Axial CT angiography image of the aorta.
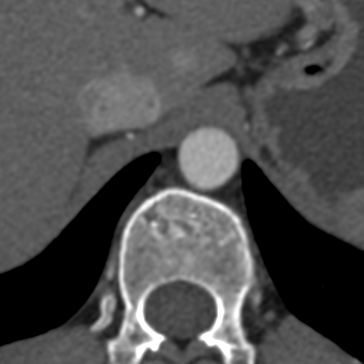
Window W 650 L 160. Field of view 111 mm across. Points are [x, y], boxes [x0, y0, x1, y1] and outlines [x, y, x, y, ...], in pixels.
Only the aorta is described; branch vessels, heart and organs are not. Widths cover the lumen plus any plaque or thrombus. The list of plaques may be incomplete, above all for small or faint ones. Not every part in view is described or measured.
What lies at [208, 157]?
Patent lumen of the aorta.
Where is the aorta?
Outline [199, 129, 216, 129, 226, 134, 237, 154, 234, 170, 209, 188, 196, 185, 180, 165, 180, 148].
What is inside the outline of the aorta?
Patent lumen: about 250 HU.
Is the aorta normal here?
Unremarkable.
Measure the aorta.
Diameter about 18 mm.